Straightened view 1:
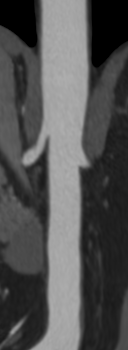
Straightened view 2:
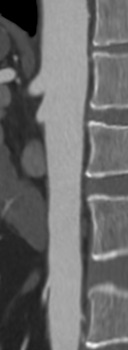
CT angiography: the aorta straightened along its center line, two perpendicular views.
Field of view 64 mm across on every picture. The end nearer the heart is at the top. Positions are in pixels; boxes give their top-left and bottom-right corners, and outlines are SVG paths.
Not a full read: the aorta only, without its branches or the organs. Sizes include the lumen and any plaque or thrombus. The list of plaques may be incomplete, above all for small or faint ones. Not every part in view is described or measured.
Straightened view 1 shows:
Aorta from the descending thoracic part to the abdominal part: x1=38 y1=0 x2=87 y2=349
- finding: no aneurysm, dissection or stenosis
- size: up to about 23 mm wide on this picture
- non-calcified plaque or thrombus: (x=81, y=315)
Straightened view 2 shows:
Aorta from the descending thoracic part to the abdominal part: x1=38 y1=0 x2=89 y2=349
- finding: no aneurysm, dissection or stenosis
- size: up to about 24 mm wide on this picture
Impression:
No aneurysm, dissection or stenosis here. Atherosclerosis, with non-calcified plaque or thrombus.